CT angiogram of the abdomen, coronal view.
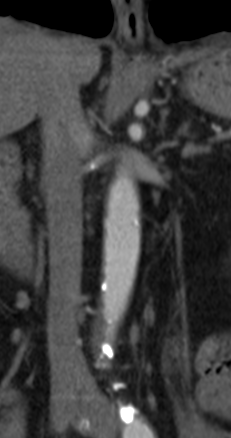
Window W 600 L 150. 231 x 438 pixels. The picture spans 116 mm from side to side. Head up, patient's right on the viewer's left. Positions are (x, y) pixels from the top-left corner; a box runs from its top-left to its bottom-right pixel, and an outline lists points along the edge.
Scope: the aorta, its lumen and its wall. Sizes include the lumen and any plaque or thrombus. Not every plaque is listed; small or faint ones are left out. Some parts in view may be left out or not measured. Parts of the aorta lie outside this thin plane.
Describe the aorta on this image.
Abdominal aorta: outline (117, 172) (127, 172) (138, 202) (138, 252) (124, 307) (112, 329) (116, 333) (110, 337) (113, 355) (100, 358) (94, 344) (95, 325) (98, 324) (93, 319) (104, 297) (108, 211) (105, 203) (118, 178)
- finding: no aneurysm, dissection or stenosis
- size: only partly in this plane
- non-calcified wall material: (101, 329)
- wall calcification: (104, 286); (108, 351)